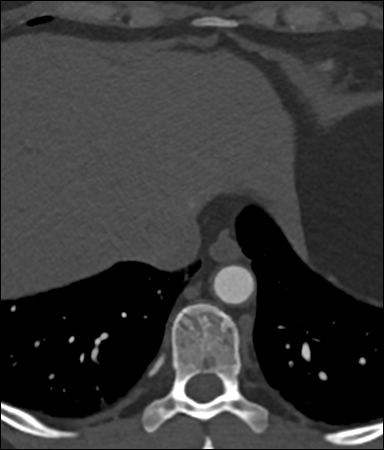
Transverse CT angiogram image through the chest.
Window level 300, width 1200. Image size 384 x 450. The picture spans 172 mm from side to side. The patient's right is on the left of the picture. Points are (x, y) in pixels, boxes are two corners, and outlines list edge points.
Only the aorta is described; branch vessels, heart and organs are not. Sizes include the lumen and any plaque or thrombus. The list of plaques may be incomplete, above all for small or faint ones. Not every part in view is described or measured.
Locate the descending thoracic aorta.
(215, 267)-(252, 302).
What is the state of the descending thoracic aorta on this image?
Unremarkable.
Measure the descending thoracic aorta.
Measuring 17 by 16 mm.
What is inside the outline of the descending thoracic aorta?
Lumen: near 450 HU.